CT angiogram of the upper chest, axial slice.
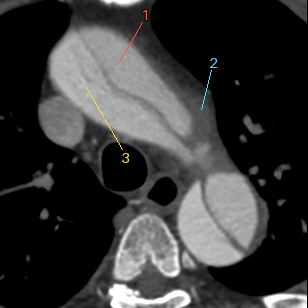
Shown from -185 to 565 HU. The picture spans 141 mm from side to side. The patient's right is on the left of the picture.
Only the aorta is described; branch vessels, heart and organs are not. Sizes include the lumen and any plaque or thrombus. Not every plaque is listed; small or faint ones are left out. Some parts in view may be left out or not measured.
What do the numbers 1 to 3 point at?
1. True lumen of the aortic arch.
2. Non-calcified wall material in the aortic arch.
3. False lumen of the aortic arch.
Dissection of the aortic arch.